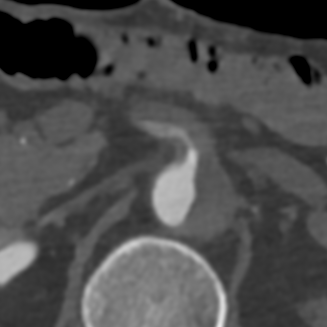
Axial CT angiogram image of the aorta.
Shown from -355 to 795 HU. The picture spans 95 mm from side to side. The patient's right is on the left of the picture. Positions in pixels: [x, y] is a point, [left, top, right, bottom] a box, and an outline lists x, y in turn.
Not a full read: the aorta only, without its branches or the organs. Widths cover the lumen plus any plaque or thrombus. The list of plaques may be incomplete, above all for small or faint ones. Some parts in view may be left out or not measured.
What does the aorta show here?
[{"segment": "aorta", "location": "[153, 159, 237, 234]", "finding": "dissection, with two lumens", "size": "25 x 22 mm", "true lumen": "outline [186, 159, 196, 160, 193, 200, 181, 223, 167, 225, 153, 206, 153, 187, 165, 169], on the right side, about 460 HU", "false lumen": "[212, 201], on the left side, near 50 HU"}]